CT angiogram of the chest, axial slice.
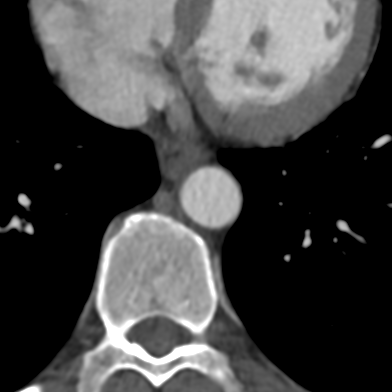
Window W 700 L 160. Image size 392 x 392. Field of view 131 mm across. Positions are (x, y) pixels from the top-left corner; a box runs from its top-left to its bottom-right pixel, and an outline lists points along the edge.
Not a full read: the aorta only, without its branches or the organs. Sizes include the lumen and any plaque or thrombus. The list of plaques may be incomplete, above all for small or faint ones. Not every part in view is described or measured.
FINDINGS
Descending aorta (182, 169)-(238, 226): normal, diameter about 20 mm.
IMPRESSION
Normal aorta here.